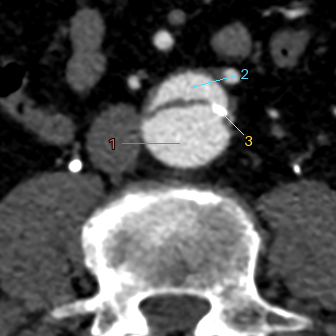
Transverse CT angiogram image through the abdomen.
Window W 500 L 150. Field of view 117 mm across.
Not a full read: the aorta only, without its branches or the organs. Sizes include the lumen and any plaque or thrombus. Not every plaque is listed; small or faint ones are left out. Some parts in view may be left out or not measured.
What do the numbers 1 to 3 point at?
1. False lumen of the abdominal aorta.
2. True lumen of the abdominal aorta.
3. Wall calcification in the abdominal aorta.
Dissection of the abdominal aorta. Aortic wall calcification.